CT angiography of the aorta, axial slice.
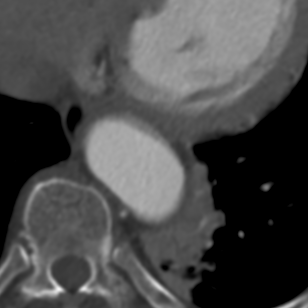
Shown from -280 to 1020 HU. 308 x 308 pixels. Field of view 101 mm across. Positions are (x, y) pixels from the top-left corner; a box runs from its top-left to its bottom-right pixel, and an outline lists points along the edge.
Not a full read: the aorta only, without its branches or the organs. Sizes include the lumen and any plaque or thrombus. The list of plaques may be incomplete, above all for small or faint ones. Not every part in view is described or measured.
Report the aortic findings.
Aorta outline (103, 120) (133, 124) (158, 139) (181, 166) (183, 183) (179, 199) (166, 216) (140, 216) (92, 170) (88, 162) (88, 137): not aneurysmal, dissected or narrowed, short axis about 23 mm (oblique cut). Patent lumen: about 570 HU.